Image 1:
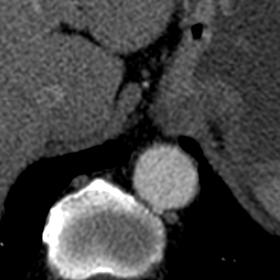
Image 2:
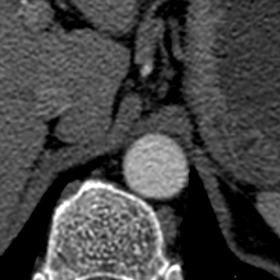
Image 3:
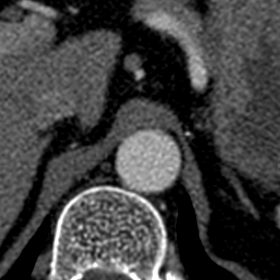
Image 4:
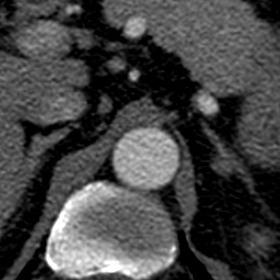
Axial CT angiography series of the aorta from top to bottom.
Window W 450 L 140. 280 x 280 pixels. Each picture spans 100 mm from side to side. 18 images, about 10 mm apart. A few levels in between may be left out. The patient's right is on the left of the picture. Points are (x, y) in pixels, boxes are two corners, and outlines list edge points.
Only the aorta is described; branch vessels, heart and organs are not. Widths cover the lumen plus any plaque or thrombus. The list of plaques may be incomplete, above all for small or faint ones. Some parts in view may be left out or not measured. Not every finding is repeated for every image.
Image 3. Aorta (117, 130)-(179, 191): not aneurysmal, dissected or narrowed, measuring 23 by 22 mm.
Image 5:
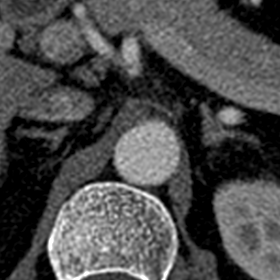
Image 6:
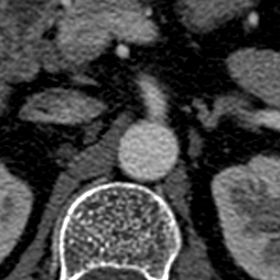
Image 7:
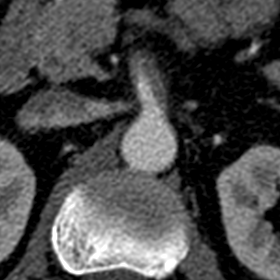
Image 7. Abdominal aorta (122, 107)-(176, 172): single lumen, without aneurysm or stenosis, about 19 mm wide, cut at a slant.
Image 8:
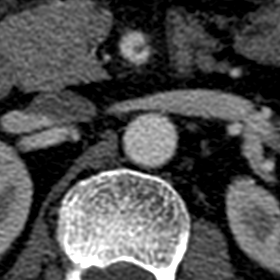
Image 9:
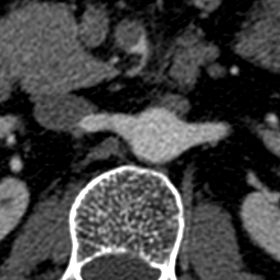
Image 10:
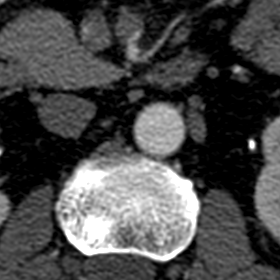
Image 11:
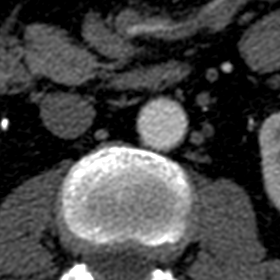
Image 9. Abdominal aorta (120, 107)-(192, 161): not aneurysmal, dissected or narrowed, about 18 mm wide, cut at a slant.
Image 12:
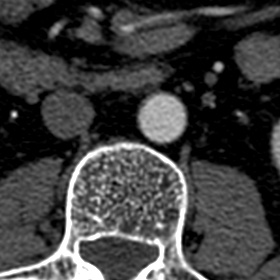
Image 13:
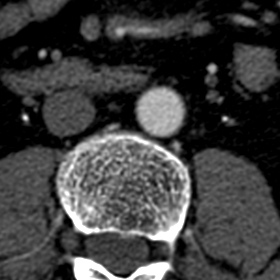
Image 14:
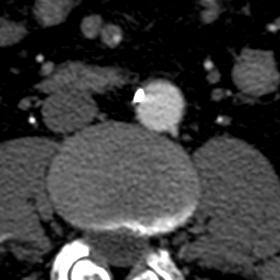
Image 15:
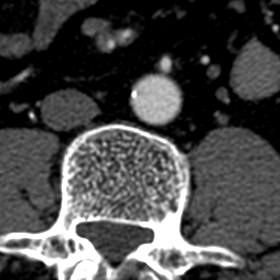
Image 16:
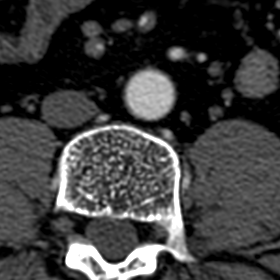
Image 13. Abdominal aorta (137, 88)-(183, 134): single lumen, without aneurysm or stenosis, about 17 mm across.
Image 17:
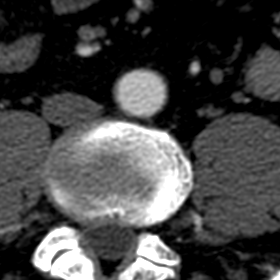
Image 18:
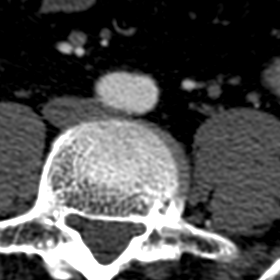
Image 17. Abdominal aorta (117, 72)-(164, 116): single lumen, without aneurysm or stenosis, 18 x 16 mm.
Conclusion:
No aneurysm, dissection or stenosis on these images. Atherosclerosis, with aortic wall calcification.